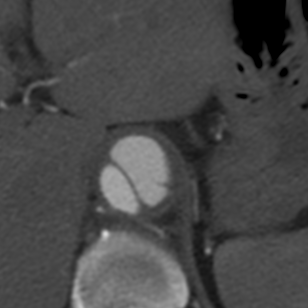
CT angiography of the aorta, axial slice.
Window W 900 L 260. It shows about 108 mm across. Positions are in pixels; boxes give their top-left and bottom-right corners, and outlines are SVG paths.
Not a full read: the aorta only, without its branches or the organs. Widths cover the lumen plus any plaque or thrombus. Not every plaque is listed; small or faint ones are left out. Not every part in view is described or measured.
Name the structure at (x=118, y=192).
True lumen of the aorta.
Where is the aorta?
Outline M127 136L150 138L164 154L168 170L164 196L135 211L114 208L102 190V171L110 163L111 151Z.
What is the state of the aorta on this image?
Dissection, with two lumens.
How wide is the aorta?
Measuring 27 by 23 mm.
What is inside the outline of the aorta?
True lumen: outline M108 165H112L131 188L137 201L135 211L114 208L104 196L102 171Z, along the right posterior wall, about 380 HU. False lumen: outline M127 136L150 138L164 154L167 177L160 184L164 187V196L154 204L142 200L127 173L111 157L113 147Z, on the left anterior side, about 340 HU.